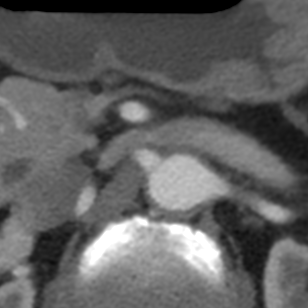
Axial CT angiography image of the abdomen.
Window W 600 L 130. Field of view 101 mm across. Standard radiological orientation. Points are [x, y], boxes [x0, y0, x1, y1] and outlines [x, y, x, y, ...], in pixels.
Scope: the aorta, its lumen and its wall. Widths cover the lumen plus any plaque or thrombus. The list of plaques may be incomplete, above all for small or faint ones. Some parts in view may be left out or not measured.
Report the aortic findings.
Abdominal aorta outline [167, 151, 188, 151, 213, 174, 213, 195, 188, 213, 167, 213, 159, 209, 147, 193, 147, 172, 142, 158, 147, 153, 162, 155]: no aneurysm, dissection or stenosis, measuring 24 by 21 mm.